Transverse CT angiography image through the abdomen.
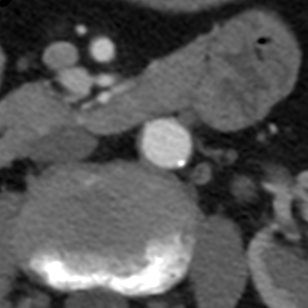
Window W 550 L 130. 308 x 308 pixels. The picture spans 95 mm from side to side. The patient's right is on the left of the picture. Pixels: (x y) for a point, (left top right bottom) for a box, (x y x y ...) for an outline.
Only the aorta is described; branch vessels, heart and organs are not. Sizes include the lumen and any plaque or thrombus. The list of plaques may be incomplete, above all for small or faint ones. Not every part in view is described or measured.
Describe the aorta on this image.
Abdominal aorta outline (153 119 172 119 188 133 190 152 181 168 161 168 143 154 143 129): not aneurysmal, dissected or narrowed, 17 x 15 mm.